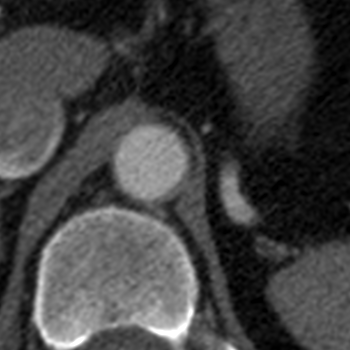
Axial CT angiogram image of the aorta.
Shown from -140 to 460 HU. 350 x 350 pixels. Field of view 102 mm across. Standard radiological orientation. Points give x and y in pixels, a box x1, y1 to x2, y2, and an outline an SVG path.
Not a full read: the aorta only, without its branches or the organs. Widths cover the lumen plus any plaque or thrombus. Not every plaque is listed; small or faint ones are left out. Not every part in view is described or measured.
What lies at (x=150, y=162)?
Contrast-filled lumen of the aorta.
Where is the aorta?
Outline M140 126L165 128L186 156L182 177L153 199L135 196L116 170L121 142Z.
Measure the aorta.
Diameter about 21 mm.
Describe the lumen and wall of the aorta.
Contrast-filled lumen: about 220 HU.
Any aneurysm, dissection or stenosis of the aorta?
Unremarkable.